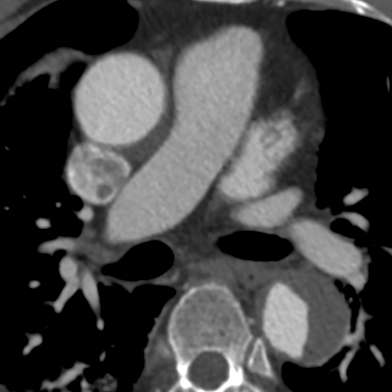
Transverse CT angiography image through the chest.
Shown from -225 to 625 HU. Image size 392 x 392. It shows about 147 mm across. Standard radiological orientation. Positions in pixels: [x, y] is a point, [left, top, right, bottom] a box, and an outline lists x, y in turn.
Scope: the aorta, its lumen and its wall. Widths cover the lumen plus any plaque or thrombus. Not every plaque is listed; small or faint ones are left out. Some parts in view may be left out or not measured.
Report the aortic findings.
Ascending aorta [76, 55, 162, 154]: no dissection or stenosis seen; the true width is hard to judge on this cut, about 33 mm wide, cut at a slant. Non-calcified plaque or thrombus: [149, 142], on the left posterior side, near 40 HU.
Descending aorta [260, 271, 350, 361]: non-enhancing thickening of the wall that narrows the lumen, measuring 36 by 32 mm. Lumen: [285, 320], along the right wall, 40% of the cross-section, about 390 HU. Wall thickening: [328, 319], on the left side.